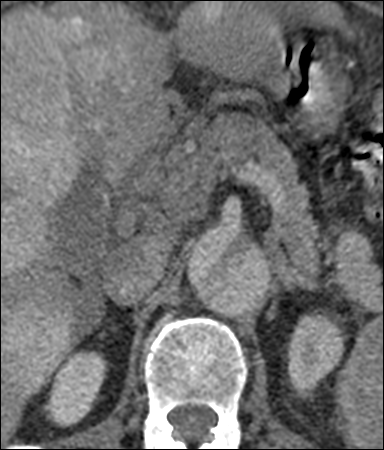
CT angiogram of the aorta, axial slice.
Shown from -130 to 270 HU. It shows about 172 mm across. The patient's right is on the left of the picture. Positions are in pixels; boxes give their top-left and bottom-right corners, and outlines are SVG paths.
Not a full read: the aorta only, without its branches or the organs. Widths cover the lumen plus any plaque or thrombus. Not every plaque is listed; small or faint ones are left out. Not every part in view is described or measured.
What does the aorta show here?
[{"segment": "aorta", "location": "outline M228 222H236L239 225L240 237L261 253L267 265V287L263 296L254 308L240 314H225L212 308L198 294L197 287L189 276V263L195 246L210 230Z", "finding": "dissected and aneurysmal", "size": "measuring 41 by 33 mm", "true lumen": "(x=201, y=264), along the right anterior wall", "false lumen": "(x=202, y=293), on the right posterior side; (x=218, y=284), on the right posterior side; outline M252 248L260 252L258 256L266 264V286L260 287L263 288V296L257 294L253 304L237 314H225L218 308H212L210 300L231 284L226 276L228 268H236L237 271L245 261L246 252Z, along the left posterior wall"}]